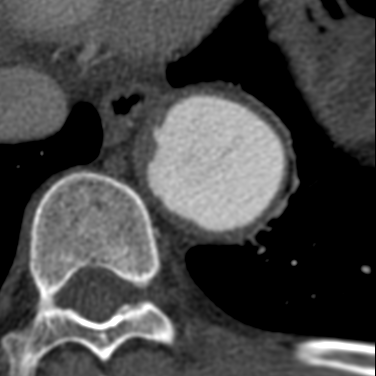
Transverse CT angiogram image through the aorta.
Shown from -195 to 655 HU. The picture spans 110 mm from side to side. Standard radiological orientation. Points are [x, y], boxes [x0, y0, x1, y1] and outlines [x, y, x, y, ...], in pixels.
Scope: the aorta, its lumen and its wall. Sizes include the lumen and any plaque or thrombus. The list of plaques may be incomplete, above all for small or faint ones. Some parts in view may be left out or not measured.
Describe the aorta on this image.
Aorta: [142, 96, 283, 230]
- finding: aneurysmal
- size: about 40 mm across
- non-calcified plaque or thrombus: outline [150, 134, 157, 142, 157, 151, 144, 172, 142, 151], on the right side